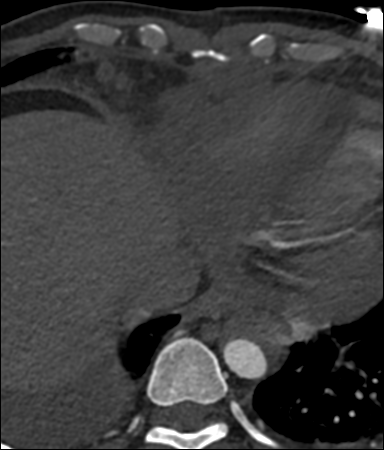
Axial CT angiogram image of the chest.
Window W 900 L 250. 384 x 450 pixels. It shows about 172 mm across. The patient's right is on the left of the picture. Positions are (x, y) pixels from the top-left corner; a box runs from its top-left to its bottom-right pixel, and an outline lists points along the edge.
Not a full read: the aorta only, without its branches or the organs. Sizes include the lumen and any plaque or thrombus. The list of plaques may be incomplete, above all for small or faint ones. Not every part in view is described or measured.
Aorta:
Descending aorta (224, 311)-(287, 377): dissected segment, 31 x 29 mm. True lumen: (245, 358), on the right posterior side. Non-calcified wall material: outline (246, 311) (269, 312) (277, 317) (285, 328) (287, 351) (284, 359) (272, 371) (266, 372) (266, 358) (254, 341) (236, 338) (224, 342) (227, 325) (238, 314), on the left anterior side.
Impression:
Dissection of the descending aorta.